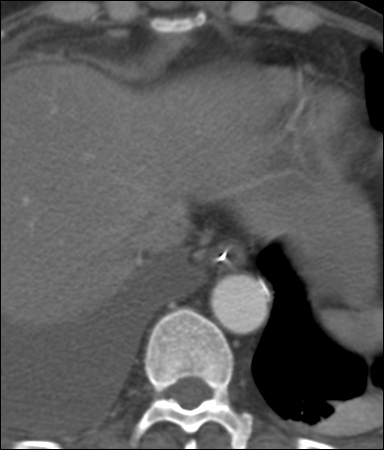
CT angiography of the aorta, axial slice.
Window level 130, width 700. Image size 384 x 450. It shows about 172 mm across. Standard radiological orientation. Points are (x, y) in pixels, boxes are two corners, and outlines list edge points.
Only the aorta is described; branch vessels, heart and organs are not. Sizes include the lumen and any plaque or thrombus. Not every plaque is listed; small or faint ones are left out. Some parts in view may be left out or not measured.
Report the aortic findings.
Aorta: (213, 276)-(269, 332)
- finding: not aneurysmal, dissected or narrowed
- size: 26 x 25 mm
- patent lumen: about 250 HU
- calcified plaque: (264, 288), along the left anterior wall